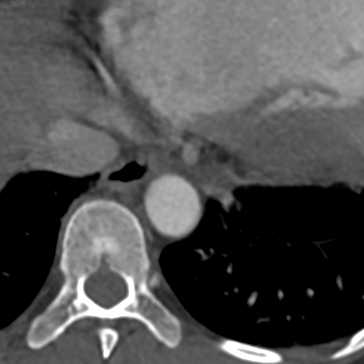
Transverse CT angiogram image through the aorta.
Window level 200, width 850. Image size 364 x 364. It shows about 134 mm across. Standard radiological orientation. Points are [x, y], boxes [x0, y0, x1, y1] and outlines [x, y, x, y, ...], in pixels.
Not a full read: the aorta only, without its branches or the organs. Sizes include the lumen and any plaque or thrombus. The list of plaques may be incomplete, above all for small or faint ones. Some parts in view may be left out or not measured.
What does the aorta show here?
Aorta [145, 176, 199, 235]: unremarkable, about 21 mm across.